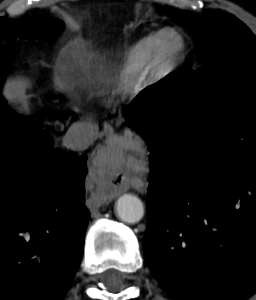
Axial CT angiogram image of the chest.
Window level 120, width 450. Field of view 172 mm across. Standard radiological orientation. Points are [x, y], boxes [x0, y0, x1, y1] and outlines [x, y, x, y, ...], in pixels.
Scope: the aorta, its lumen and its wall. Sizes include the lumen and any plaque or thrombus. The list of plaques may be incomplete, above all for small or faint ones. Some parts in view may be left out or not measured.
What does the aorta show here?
Descending aorta outline [124, 195, 135, 197, 141, 204, 142, 214, 135, 221, 128, 222, 121, 220, 116, 214, 115, 203]: single lumen, without aneurysm or stenosis, 20 x 18 mm.